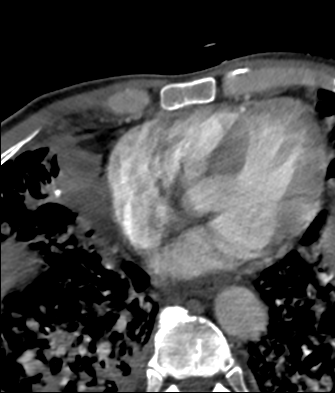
CT angiography of the chest, axial slice.
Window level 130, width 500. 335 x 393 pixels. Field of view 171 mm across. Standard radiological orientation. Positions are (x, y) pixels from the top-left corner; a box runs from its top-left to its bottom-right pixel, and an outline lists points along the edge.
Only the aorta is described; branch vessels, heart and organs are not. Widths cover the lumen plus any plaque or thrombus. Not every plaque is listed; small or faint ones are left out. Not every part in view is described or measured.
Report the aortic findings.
Descending thoracic aorta (216, 287)-(264, 337): single lumen, without aneurysm or stenosis, about 23 mm wide, cut at a slant.